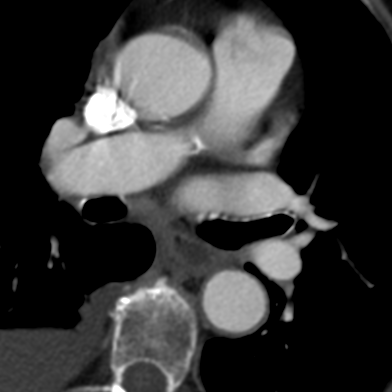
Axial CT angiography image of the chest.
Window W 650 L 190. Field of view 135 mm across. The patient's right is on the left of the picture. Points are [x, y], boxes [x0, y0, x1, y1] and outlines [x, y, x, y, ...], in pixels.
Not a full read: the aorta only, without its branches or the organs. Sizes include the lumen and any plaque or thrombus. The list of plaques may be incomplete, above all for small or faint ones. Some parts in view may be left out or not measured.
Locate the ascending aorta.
[114, 33, 205, 118].
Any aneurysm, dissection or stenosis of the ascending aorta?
Single lumen, without aneurysm or stenosis.
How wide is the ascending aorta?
About 31 mm across.
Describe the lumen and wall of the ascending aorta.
Lumen: near 310 HU.
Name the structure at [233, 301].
Lumen of the descending aorta.
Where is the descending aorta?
[204, 270, 265, 332].
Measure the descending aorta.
22 x 21 mm.
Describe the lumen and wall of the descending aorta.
Lumen: near 300 HU.
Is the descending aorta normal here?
Single lumen, without aneurysm or stenosis.